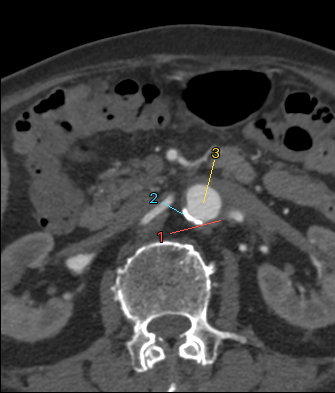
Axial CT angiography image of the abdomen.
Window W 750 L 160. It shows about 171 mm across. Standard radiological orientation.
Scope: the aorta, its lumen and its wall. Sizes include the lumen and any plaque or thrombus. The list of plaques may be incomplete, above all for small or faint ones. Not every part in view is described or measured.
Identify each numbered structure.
1. Non-calcified plaque or thrombus in the abdominal aorta.
2. Calcified plaque in the abdominal aorta.
3. Lumen of the abdominal aorta.
No aneurysm, dissection or stenosis here. Atherosclerosis, with calcified and non-calcified wall material.